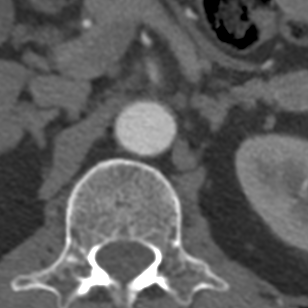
CT angiogram of the aorta, axial slice.
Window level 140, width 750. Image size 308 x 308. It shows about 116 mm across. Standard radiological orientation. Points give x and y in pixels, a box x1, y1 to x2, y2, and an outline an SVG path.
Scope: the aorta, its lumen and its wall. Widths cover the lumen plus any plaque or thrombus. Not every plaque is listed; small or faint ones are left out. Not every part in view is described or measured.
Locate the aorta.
x1=116 y1=103 x2=174 y2=153.
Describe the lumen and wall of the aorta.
Patent lumen: about 290 HU.
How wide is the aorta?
22 x 19 mm.
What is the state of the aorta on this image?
Single lumen, without aneurysm or stenosis.